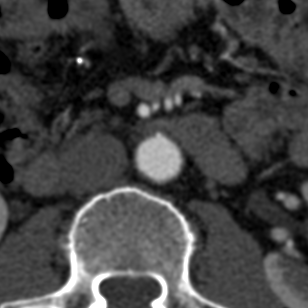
Axial CT angiography image of the abdomen.
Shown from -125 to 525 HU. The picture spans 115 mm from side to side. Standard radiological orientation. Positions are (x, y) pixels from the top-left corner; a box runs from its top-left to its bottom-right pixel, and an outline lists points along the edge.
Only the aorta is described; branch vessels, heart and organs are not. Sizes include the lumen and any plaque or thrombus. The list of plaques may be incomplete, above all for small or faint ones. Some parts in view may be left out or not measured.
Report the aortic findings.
Abdominal aorta outline (154, 135) (167, 137) (180, 150) (180, 169) (165, 181) (154, 181) (136, 163) (139, 148): single lumen, without aneurysm or stenosis, diameter about 17 mm. Lumen: near 330 HU.